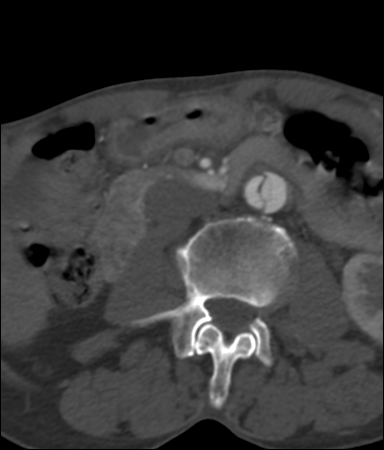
Axial CT angiogram image of the abdomen.
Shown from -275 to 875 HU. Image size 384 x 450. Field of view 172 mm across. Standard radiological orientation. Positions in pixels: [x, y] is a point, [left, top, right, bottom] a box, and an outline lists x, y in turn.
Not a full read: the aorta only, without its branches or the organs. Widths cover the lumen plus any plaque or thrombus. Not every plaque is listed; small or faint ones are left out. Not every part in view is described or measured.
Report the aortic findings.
Abdominal aorta: [245, 173, 290, 212]
- finding: dissected, with a true and a false lumen
- size: 20 x 17 mm
- true lumen: [254, 197], on the right side, near 440 HU
- false lumen: [275, 190], on the left side, about 430 HU